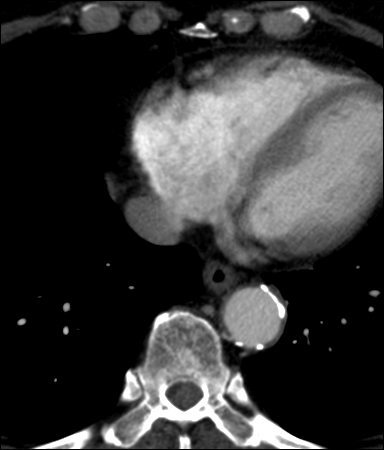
Transverse CT angiogram image through the chest.
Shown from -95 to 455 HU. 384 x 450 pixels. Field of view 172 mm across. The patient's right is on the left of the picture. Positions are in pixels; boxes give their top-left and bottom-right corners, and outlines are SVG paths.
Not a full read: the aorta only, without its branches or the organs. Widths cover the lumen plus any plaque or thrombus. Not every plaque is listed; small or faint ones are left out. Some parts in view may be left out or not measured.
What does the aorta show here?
Descending aorta x1=225 y1=285 x2=285 y2=348: no aneurysm, dissection or stenosis, 28 x 26 mm. Lumen: near 250 HU. Calcified plaque: (x=239, y=343), on the right posterior side; (x=259, y=346), on the posterior side; (x=281, y=310), along the left anterior wall.